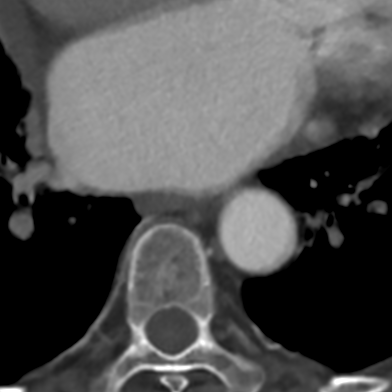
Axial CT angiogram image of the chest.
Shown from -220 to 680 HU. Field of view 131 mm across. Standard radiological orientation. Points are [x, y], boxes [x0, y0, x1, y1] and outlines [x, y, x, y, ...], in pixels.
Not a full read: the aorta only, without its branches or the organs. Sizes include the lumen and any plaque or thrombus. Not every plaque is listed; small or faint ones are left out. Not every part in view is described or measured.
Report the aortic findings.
Descending thoracic aorta: outline [245, 193, 271, 197, 287, 215, 287, 242, 269, 264, 242, 266, 224, 246, 224, 218, 230, 206]
- finding: not aneurysmal, dissected or narrowed
- size: about 24 mm across